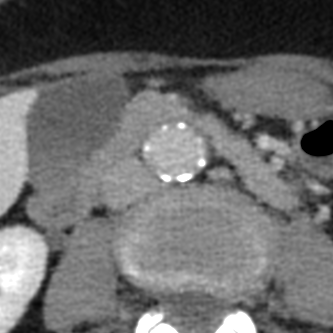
Axial CT image of the abdomen.
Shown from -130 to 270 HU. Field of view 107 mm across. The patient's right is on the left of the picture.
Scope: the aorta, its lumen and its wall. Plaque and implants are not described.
Aortic parts shown: abdominal aorta.
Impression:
Venous phase. Attenuation in the aorta is near 150 HU. No aneurysm or dissection.